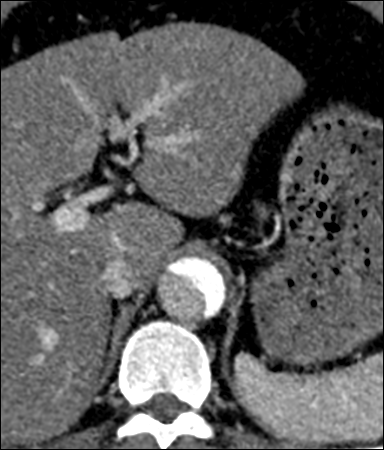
Transverse CT angiogram image through the aorta.
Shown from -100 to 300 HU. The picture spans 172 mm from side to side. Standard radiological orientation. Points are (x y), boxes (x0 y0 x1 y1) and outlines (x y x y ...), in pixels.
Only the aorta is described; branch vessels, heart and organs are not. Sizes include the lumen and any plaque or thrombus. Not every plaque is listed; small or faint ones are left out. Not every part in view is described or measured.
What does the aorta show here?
[{"segment": "aorta", "location": "(159 257 224 320)", "finding": "dissection", "size": "measuring 30 by 29 mm", "true lumen": "outline (181 280 190 284 190 287 185 288 190 296 192 291 197 293 195 300 198 302 198 310 194 315 183 312 182 316 179 316 174 312 182 300 177 296 176 290 171 296 165 296 170 285 176 284 180 290), on the right posterior side, about 160 HU", "false lumen": "outline (184 257 208 260 221 275 224 300 214 315 204 317 205 303 200 300 202 294 198 293 182 275 170 269 172 263), along the left anterior wall, about 330 HU"}]